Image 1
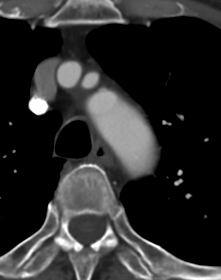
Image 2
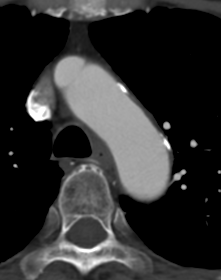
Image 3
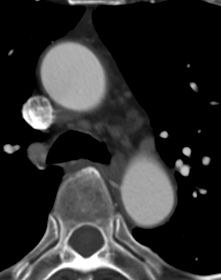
Axial CT angiography series of the aorta from top to bottom.
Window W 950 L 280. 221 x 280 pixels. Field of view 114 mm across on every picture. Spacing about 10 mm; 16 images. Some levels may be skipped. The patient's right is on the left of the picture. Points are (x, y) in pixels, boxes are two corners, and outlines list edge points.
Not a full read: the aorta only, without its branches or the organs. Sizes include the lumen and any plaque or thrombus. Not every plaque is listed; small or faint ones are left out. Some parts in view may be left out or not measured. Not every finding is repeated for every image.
Image 1. Aortic arch outline (100, 88) (106, 88) (113, 93) (147, 127) (151, 143) (147, 160) (140, 168) (131, 168) (98, 128) (88, 108) (88, 102): no aneurysm, dissection or stenosis, cut lengthwise, about 20 mm wide.
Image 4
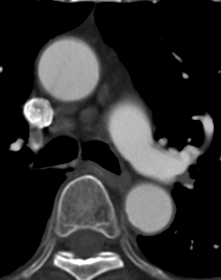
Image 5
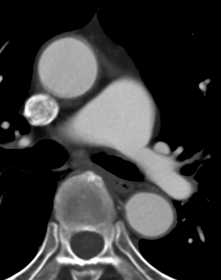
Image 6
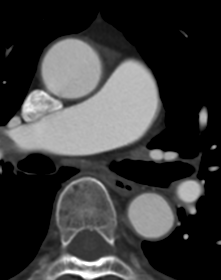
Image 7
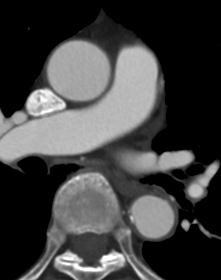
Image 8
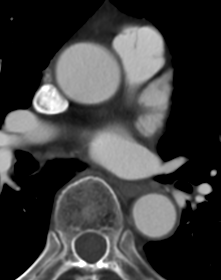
Image 7. Proximal ascending aorta outline (72, 41) (82, 41) (93, 45) (105, 55) (108, 61) (109, 75) (105, 87) (98, 95) (90, 99) (70, 99) (59, 93) (50, 83) (47, 68) (51, 57) (61, 46): no aneurysm, dissection or stenosis, diameter about 31 mm. Descending thoracic aorta outline (147, 193) (164, 195) (173, 203) (177, 211) (175, 228) (167, 237) (159, 241) (142, 239) (131, 228) (128, 211) (139, 197): no aneurysm, dissection or stenosis, 25 x 25 mm. Contrast-filled lumen: (153, 217). Calcified plaque: (132, 218), on the right side.
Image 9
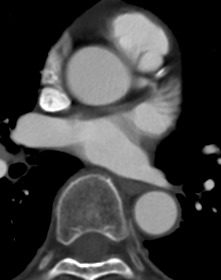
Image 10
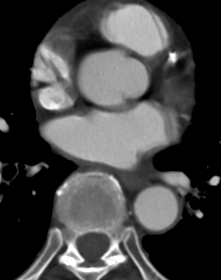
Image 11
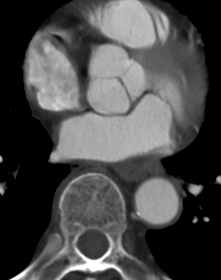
Image 9. Descending thoracic aorta outline (152, 188) (165, 188) (173, 192) (181, 202) (181, 222) (169, 234) (148, 234) (136, 222) (136, 201) (144, 192): not aneurysmal, dissected or narrowed, 25 x 25 mm. Contrast-filled lumen: (155, 212). Non-calcified plaque or thrombus: (179, 212), on the left side.
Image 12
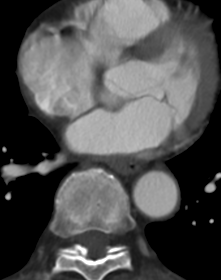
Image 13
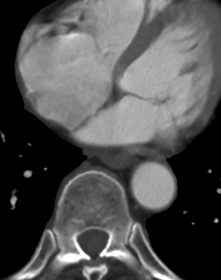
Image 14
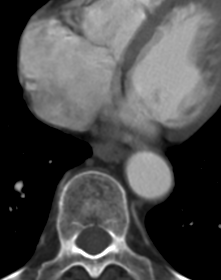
Image 13. Descending thoracic aorta outline (147, 163) (162, 166) (172, 177) (172, 195) (160, 207) (148, 207) (141, 203) (133, 192) (133, 177) (137, 170): single lumen, without aneurysm or stenosis, 23 x 21 mm.
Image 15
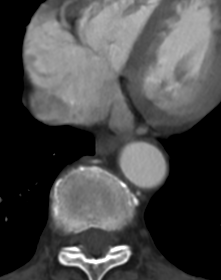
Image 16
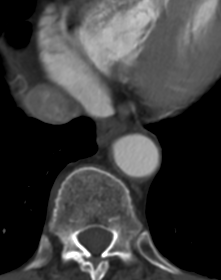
Image 16. Descending thoracic aorta outline (138, 132) (146, 133) (156, 140) (161, 150) (161, 161) (156, 171) (149, 177) (132, 179) (122, 174) (115, 165) (114, 145) (129, 133): no aneurysm, dissection or stenosis, diameter about 25 mm. Contrast-filled lumen: (136, 155).
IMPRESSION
No aneurysm, dissection or stenosis on these images. Atherosclerosis, with calcified and non-calcified wall material.